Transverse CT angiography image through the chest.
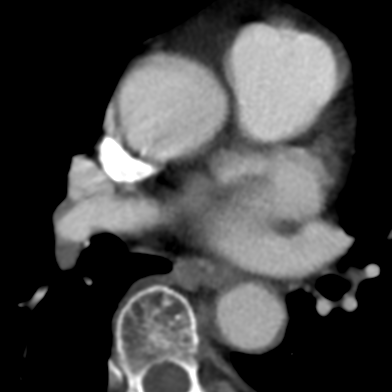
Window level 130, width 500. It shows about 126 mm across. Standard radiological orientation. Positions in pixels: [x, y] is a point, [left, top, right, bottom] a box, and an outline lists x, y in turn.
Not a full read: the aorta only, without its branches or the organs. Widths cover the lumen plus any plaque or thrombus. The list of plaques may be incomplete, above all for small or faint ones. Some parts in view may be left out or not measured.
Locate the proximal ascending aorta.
[119, 57, 224, 160].
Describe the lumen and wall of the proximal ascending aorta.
Patent lumen: near 230 HU.
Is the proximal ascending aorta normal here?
Single lumen, without aneurysm or stenosis.
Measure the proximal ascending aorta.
About 33 mm across.
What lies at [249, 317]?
Patent lumen of the descending aorta.
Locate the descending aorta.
[219, 286, 286, 349].
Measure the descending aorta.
23 x 20 mm.
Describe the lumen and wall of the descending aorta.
Patent lumen: near 200 HU.
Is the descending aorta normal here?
No aneurysm, dissection or stenosis.